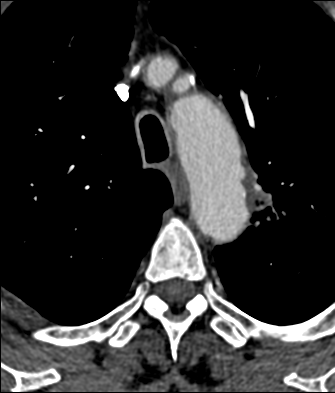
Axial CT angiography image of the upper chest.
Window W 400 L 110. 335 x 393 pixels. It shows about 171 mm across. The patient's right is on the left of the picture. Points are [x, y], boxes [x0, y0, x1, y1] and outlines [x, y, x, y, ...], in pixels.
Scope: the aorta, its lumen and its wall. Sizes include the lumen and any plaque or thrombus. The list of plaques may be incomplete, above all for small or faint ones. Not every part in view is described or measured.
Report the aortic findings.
[{"segment": "aortic arch", "location": "[169, 67, 252, 241]", "finding": "not aneurysmal, dissected or narrowed", "size": "seen along its length, about 32 mm in width", "non-calcified wall material": "[181, 71]; [200, 90]; [247, 183]", "calcified plaque": "[192, 80]"}]